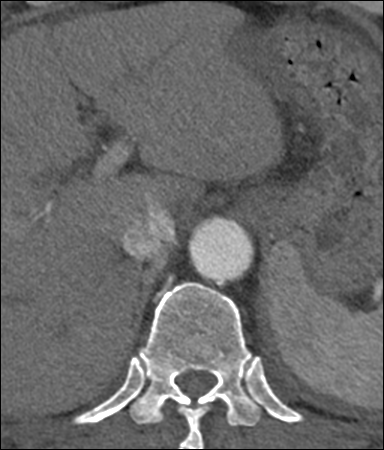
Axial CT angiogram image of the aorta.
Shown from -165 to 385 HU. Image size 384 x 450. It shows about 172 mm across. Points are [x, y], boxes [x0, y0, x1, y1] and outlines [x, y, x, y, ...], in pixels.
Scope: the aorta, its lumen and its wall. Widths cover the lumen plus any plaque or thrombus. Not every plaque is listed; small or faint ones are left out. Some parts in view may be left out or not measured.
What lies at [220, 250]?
Lumen of the aorta.
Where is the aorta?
[189, 218, 254, 285].
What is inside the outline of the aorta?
Lumen: near 230 HU.
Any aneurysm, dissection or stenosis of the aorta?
Not aneurysmal, dissected or narrowed.
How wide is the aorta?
Diameter about 30 mm.